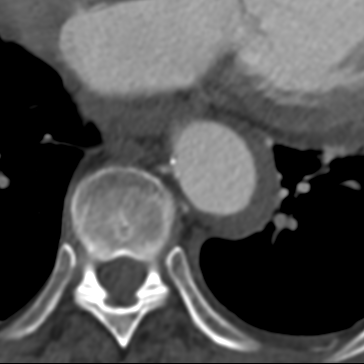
Axial CT angiogram image of the chest.
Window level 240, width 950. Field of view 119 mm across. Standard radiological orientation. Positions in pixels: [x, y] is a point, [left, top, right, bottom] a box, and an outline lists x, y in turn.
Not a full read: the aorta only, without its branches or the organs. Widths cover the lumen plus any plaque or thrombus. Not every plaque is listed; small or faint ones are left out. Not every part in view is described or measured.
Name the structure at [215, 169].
Lumen of the descending thoracic aorta.
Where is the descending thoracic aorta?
[170, 118, 276, 236].
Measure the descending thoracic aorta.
About 31 mm wide, cut at a slant.
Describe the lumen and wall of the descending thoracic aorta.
Lumen: outline [193, 122, 212, 122, 228, 128, 245, 143, 253, 159, 253, 190, 247, 205, 234, 213, 199, 209, 186, 196, 180, 179, 175, 176, 174, 137], on the right anterior side. Non-calcified wall material: [255, 213], on the left posterior side, near 60 HU. Wall calcification: [173, 161], along the right wall.
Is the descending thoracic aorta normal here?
Wider than usual; no dissection or stenosis.